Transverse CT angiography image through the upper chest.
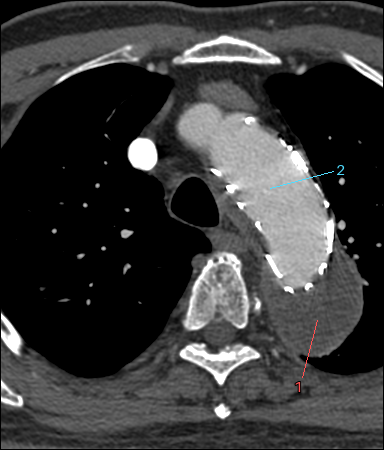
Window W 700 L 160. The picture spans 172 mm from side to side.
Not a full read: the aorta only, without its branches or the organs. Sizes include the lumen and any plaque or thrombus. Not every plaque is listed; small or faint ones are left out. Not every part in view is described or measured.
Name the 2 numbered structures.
1. Non-calcified plaque or thrombus in the aortic arch.
2. True lumen of the aortic arch.
Dissection of the aortic arch.